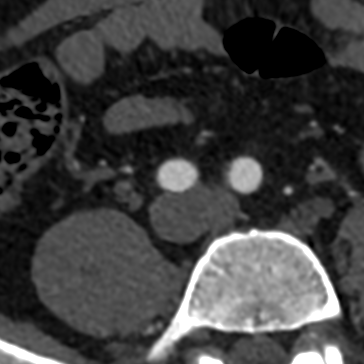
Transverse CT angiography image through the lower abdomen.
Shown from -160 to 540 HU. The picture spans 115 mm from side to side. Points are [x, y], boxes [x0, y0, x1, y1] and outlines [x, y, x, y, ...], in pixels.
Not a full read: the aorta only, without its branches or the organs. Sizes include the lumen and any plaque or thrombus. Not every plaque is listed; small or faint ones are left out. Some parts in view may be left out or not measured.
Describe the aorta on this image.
Right iliac artery: [181, 168]
- finding: no dissection or stenosis seen
Left iliac artery: [231, 158, 259, 191]
- finding: not aneurysmal, dissected or narrowed
- size: short axis about 9 mm (oblique cut)